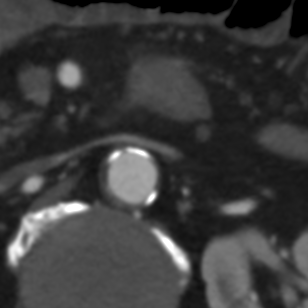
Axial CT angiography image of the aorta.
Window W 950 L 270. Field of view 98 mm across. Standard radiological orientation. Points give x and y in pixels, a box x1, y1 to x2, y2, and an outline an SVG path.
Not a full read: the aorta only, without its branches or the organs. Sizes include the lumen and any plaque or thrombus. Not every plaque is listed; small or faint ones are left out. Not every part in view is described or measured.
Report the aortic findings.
Aorta x1=101 y1=147 x2=155 y2=203: single lumen, without aneurysm or stenosis, about 18 mm across. Patent lumen: (x=131, y=179), near 390 HU. Wall calcification: (x=140, y=152), along the anterior wall; (x=151, y=197), on the left posterior side.